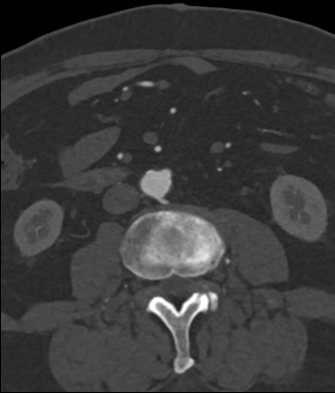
Transverse CT angiography image through the abdomen.
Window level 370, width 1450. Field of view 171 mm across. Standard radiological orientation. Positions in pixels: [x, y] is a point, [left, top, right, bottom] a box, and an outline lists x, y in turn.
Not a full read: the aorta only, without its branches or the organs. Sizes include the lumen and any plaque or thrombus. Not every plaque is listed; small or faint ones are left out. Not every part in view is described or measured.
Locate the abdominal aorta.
[141, 168, 172, 197].
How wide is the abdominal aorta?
17 x 14 mm.
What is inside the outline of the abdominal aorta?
Contrast-filled lumen: about 520 HU.
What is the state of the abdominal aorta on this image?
Single lumen, without aneurysm or stenosis.